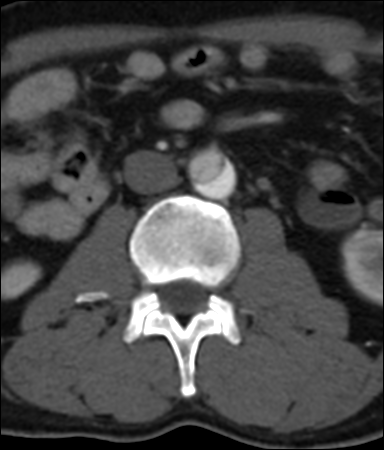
Axial CT angiography image of the abdomen.
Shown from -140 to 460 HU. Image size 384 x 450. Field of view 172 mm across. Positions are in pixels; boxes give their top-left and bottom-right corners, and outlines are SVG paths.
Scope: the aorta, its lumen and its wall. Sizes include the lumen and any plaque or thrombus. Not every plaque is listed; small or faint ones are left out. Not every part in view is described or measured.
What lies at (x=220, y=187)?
False lumen of the abdominal aorta.
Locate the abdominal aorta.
x1=188 y1=149 x2=234 y2=198.
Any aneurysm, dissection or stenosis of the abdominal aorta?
Dissected, with a true and a false lumen.
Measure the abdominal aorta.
25 x 19 mm.
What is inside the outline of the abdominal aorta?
True lumen: outline M210 150L221 155L218 164L221 173L206 182H198L191 176L192 161Z, on the right anterior side, about 210 HU. False lumen: outline M227 164H230L234 171V185L229 195L225 198H210L195 188V183L205 185L209 180L218 177Z, on the left posterior side, about 330 HU. Non-calcified wall material: (x=194, y=155), on the right anterior side, about 60 HU.